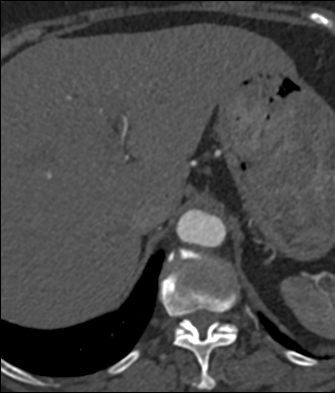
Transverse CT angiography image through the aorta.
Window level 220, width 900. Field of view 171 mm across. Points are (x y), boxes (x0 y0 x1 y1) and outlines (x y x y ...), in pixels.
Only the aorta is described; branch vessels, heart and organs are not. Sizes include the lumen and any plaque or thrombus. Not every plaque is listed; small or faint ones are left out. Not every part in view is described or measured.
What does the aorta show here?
[{"segment": "aorta", "location": "(177 210 224 245)", "finding": "not aneurysmal, dissected or narrowed", "size": "short axis about 18 mm (oblique cut)"}]